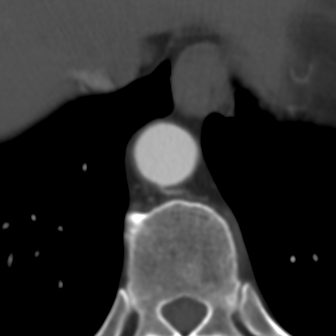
Axial CT angiogram image of the chest.
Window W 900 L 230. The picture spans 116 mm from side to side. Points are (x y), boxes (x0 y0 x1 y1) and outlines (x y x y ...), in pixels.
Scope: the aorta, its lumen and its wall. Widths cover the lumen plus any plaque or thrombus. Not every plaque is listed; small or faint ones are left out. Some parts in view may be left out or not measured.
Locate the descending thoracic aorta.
Outline (156 123 173 123 181 127 197 145 193 170 183 180 167 186 159 186 145 178 134 157 138 137).
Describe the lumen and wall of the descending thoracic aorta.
Lumen: about 410 HU.
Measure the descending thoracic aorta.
Diameter about 22 mm.
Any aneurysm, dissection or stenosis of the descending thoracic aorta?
Normal.